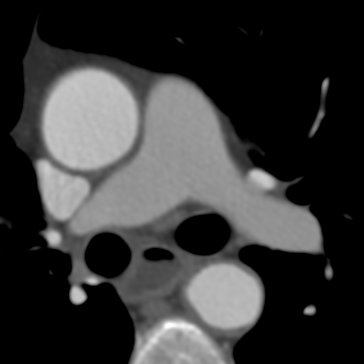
Axial CT angiography image of the chest.
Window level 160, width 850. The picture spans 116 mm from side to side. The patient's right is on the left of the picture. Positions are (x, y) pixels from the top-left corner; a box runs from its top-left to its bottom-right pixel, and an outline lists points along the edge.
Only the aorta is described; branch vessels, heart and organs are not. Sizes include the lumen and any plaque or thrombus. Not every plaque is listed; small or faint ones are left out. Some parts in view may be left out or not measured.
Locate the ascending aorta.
Outline (86, 69) (115, 77) (132, 96) (137, 112) (135, 136) (130, 145) (118, 158) (94, 169) (80, 169) (60, 162) (50, 152) (43, 134) (43, 114) (50, 94) (65, 77).
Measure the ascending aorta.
32 x 30 mm.
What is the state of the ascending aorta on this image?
Not aneurysmal, dissected or narrowed.
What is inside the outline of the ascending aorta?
Contrast-filled lumen: near 360 HU.
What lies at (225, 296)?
Contrast-filled lumen of the descending thoracic aorta.
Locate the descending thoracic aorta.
Outline (211, 264) (233, 264) (258, 283) (260, 307) (243, 330) (207, 330) (186, 307) (186, 285).
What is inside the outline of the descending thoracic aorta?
Contrast-filled lumen: near 340 HU.
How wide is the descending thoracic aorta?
Diameter about 23 mm.
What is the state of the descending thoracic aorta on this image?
Single lumen, without aneurysm or stenosis.